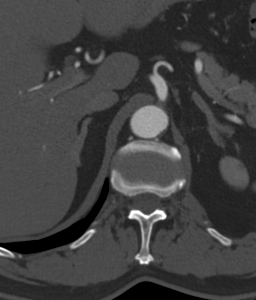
Transverse CT angiogram image through the aorta.
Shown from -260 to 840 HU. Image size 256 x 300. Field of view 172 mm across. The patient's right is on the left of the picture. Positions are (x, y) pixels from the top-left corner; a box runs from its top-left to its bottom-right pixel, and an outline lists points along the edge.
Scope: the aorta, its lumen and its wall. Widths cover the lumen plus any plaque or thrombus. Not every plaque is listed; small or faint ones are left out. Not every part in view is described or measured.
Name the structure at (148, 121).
Patent lumen of the aorta.
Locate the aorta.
(131, 106)-(167, 137).
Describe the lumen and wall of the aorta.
Patent lumen: about 440 HU.
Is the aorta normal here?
Single lumen, without aneurysm or stenosis.
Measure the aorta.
Measuring 25 by 21 mm.